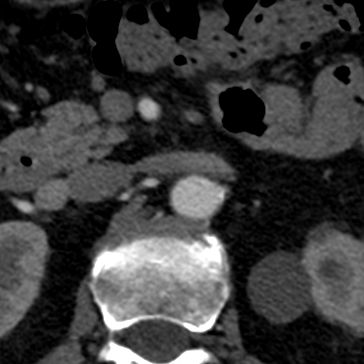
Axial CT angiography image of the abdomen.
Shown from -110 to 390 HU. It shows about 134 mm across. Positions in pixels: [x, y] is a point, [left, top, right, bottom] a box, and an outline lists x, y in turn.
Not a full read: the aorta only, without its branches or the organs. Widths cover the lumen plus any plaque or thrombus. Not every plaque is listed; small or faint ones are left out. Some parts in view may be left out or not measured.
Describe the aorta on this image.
Abdominal aorta: [173, 178, 219, 216]
- finding: not aneurysmal, dissected or narrowed
- size: 18 x 14 mm